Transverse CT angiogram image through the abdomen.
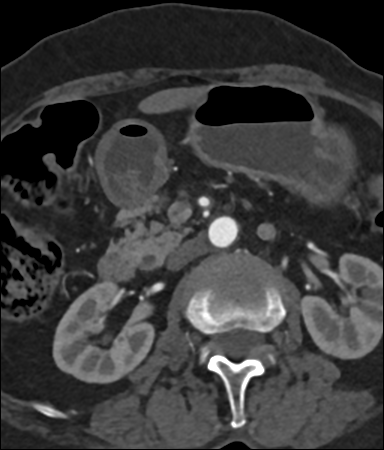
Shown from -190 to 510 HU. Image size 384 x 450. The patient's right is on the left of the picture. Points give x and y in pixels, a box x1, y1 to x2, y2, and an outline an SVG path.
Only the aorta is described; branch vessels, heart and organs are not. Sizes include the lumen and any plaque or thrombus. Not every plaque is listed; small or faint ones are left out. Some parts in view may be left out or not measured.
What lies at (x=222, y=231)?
Lumen of the abdominal aorta.
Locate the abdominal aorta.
Outline M219 218H229L236 225L234 238L224 246L216 245L209 236L210 225Z.
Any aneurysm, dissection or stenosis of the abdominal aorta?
No aneurysm, dissection or stenosis.
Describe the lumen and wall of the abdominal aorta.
Lumen: near 410 HU.